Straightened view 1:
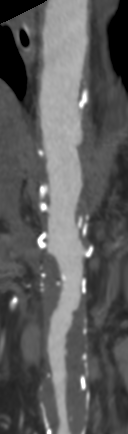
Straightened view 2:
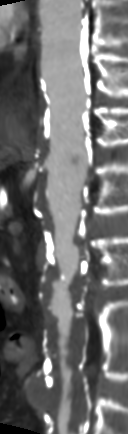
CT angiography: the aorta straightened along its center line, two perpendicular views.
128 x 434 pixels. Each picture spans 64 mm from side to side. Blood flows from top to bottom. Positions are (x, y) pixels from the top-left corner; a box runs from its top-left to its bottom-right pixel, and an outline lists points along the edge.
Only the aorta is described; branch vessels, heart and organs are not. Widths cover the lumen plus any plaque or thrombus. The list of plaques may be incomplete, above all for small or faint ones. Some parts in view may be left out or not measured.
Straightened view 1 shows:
Aorta from the descending thoracic part to the diaphragm (37, 0)-(90, 119): single lumen, without aneurysm or stenosis, up to about 24 mm wide on this picture. Non-calcified wall material: outline (45, 1) (48, 2) (44, 17) (45, 24) (40, 28) (38, 5); (84, 73); (85, 112). Wall calcification: (84, 99).
Abdominal aorta (36, 116)-(94, 433): narrowed lumen (stenosis), greatest width here about 28 mm. Patent lumen: outline (73, 117) (80, 120) (81, 129) (81, 139) (75, 147) (81, 185) (73, 219) (78, 240) (85, 251) (81, 258) (78, 305) (71, 312) (71, 323) (64, 337) (64, 403) (69, 433) (58, 433) (61, 420) (52, 380) (48, 338) (65, 275) (47, 249) (51, 199) (41, 121). Non-calcified wall material: outline (46, 249) (57, 261) (59, 275) (54, 284) (61, 289) (49, 323) (47, 352) (51, 371) (45, 375) (53, 382) (55, 390) (60, 420) (57, 433) (52, 433) (40, 393) (44, 386) (40, 379) (46, 369) (42, 354) (45, 321) (41, 296) (47, 283) (47, 274) (43, 270); outline (81, 296) (85, 299) (81, 308) (86, 311) (81, 317) (81, 332) (87, 343) (79, 357) (83, 361) (83, 371) (79, 373) (78, 391) (84, 393) (85, 415) (79, 433) (70, 433) (68, 424) (74, 419) (67, 417) (65, 403) (65, 337); outline (84, 116) (89, 117) (88, 126) (92, 132) (94, 147) (86, 170) (91, 175) (85, 183) (86, 199) (78, 203) (82, 180) (81, 164) (76, 147) (82, 139) (81, 119). Wall calcification: (40, 241); (42, 189); (43, 206); (49, 433); (83, 289); (83, 383).
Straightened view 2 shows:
Aorta from the descending thoracic part to the diaphragm (37, 0)-(91, 125): not aneurysmal, dissected or narrowed, greatest width here about 26 mm. Patent lumen: (60, 48). Non-calcified wall material: (43, 103). Wall calcification: (46, 122); (84, 33).
Abdominal aorta (27, 113)-(92, 433): narrowed lumen (stenosis), greatest width here about 27 mm. Patent lumen: (65, 174). Non-calcified wall material: (46, 399); (76, 390). Wall calcification: (47, 363); (50, 247); (85, 119).
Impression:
Stenosis of the abdominal aorta. Calcified and non-calcified wall material.